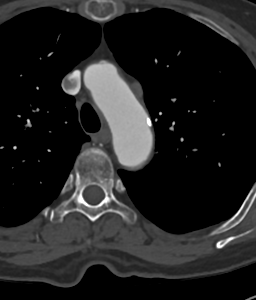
Transverse CT angiography image through the upper chest.
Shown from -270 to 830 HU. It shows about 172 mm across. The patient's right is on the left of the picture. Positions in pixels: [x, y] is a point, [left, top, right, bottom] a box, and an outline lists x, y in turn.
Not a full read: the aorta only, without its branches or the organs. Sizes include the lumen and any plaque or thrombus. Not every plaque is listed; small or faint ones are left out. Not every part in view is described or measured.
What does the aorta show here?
Aortic arch outline [100, 60, 104, 60, 115, 68, 117, 75, 128, 87, 150, 121, 150, 149, 146, 157, 135, 165, 126, 165, 119, 160, 114, 148, 113, 133, 109, 122, 96, 103, 91, 90, 85, 84, 85, 71]: single lumen, without aneurysm or stenosis, cut lengthwise, about 26 mm wide. Patent lumen: near 460 HU. Wall calcification: [149, 122].